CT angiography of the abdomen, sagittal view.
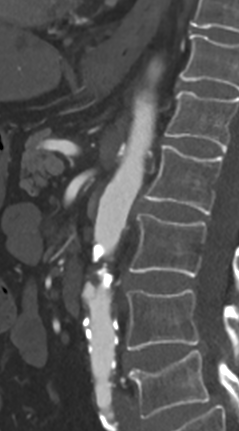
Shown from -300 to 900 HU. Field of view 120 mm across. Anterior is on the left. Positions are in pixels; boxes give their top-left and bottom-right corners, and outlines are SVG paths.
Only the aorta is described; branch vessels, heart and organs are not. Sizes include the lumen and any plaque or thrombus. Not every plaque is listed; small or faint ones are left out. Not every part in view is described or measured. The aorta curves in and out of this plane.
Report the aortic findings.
Abdominal aorta outline M142 94L155 111L148 148L153 154L144 159L141 188L112 258L100 260L111 262V314L118 323L116 368L109 377L116 384L113 398L101 401L94 398L83 323L89 310L82 293L99 265L93 255L99 198L120 165L118 152Z: single lumen, without aneurysm or stenosis, only partly in this plane. Non-calcified wall material: (x=94, y=280), near 60 HU. Calcified plaque: (x=88, y=334); (x=90, y=349); (x=98, y=252); (x=107, y=279); (x=113, y=364); (x=115, y=325).